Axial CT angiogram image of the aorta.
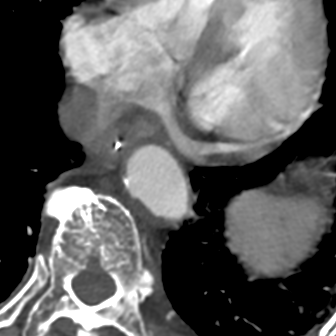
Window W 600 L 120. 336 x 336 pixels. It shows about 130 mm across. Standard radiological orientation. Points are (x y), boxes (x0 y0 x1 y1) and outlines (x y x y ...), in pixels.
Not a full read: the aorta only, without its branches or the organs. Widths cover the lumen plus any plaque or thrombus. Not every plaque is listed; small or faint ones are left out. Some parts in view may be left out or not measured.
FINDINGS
Aorta (124 148 185 216): single lumen, without aneurysm or stenosis, short axis about 20 mm (oblique cut). Wall calcification: (126 181), along the right wall.
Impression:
No aneurysm, dissection or stenosis here. Atherosclerosis, with calcified plaque.